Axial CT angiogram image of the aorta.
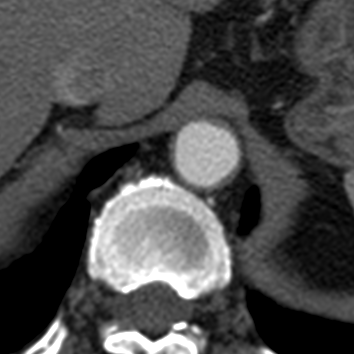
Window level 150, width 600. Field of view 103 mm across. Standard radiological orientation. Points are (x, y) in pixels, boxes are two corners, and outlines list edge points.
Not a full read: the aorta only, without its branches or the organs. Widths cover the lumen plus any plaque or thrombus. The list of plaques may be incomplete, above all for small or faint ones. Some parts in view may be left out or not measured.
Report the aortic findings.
[{"segment": "aorta", "location": "(177, 124)-(236, 185)", "finding": "no aneurysm, dissection or stenosis", "size": "diameter about 18 mm"}]